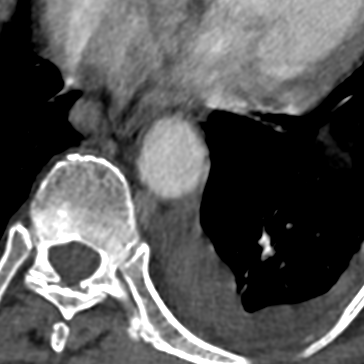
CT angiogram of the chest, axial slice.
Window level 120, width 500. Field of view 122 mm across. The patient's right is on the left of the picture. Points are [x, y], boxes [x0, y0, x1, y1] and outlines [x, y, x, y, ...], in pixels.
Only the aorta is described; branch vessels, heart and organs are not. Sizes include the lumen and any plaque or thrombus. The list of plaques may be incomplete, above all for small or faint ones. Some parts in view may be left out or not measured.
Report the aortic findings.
Descending aorta: [139, 118, 208, 198]
- finding: no aneurysm, dissection or stenosis
- size: measuring 27 by 23 mm